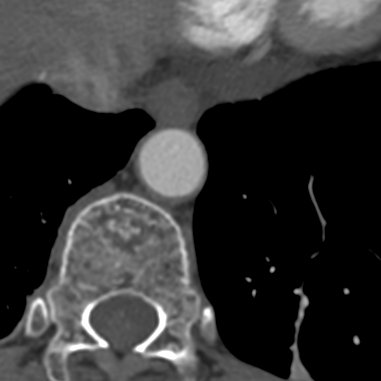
CT angiography of the chest, axial slice.
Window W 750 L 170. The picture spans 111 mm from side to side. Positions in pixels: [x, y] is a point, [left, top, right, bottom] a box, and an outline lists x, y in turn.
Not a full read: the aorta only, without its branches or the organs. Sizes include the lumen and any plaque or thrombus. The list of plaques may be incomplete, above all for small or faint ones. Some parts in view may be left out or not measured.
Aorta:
Descending thoracic aorta [139, 128, 204, 198]: not aneurysmal, dissected or narrowed, 21 x 19 mm. Contrast-filled lumen: near 290 HU.
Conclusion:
No aneurysm, dissection or stenosis here.